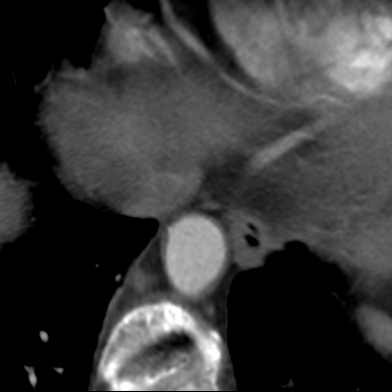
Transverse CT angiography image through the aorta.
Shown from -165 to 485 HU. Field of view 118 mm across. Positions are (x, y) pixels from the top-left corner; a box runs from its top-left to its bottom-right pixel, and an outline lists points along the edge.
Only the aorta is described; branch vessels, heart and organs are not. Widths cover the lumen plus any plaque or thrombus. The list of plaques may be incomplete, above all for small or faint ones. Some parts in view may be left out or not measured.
Findings:
Aorta (159, 218)-(227, 300): no aneurysm, dissection or stenosis, about 20 mm wide, cut at a slant. Contrast-filled lumen: outline (185, 218) (208, 220) (218, 230) (223, 244) (223, 259) (216, 272) (195, 291) (182, 291) (166, 266) (169, 229), near 260 HU. Non-calcified wall material: (164, 240), on the right anterior side; outline (223, 260) (227, 262) (225, 281) (200, 300) (189, 300) (185, 294) (195, 292) (209, 281), along the left posterior wall.
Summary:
No aneurysm, dissection or stenosis here. Atherosclerosis, with non-calcified plaque or thrombus.